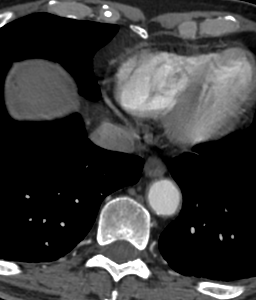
Transverse CT angiography image through the chest.
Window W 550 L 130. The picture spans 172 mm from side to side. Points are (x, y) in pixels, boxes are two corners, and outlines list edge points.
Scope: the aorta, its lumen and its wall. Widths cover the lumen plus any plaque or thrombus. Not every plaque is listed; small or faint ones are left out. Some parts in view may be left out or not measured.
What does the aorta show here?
[{"segment": "descending aorta", "location": "(146, 180)-(181, 216)", "finding": "not aneurysmal, dissected or narrowed", "size": "diameter about 25 mm", "contrast-filled lumen": "(163, 197), near 260 HU"}]